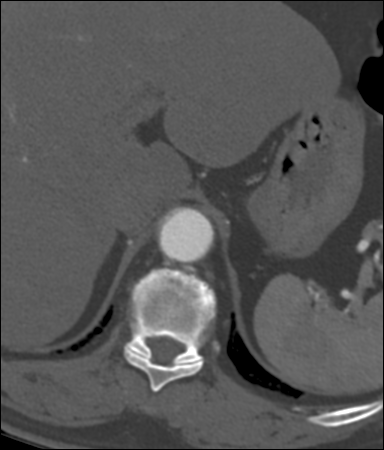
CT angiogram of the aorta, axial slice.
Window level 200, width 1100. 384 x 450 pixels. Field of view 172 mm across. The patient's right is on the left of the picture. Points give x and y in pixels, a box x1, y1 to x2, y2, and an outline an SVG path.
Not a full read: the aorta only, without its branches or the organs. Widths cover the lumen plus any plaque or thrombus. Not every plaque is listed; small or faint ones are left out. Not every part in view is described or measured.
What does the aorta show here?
Aorta: x1=161 y1=209 x2=212 y2=260
- finding: not aneurysmal, dissected or narrowed
- size: diameter about 23 mm
- lumen: about 430 HU